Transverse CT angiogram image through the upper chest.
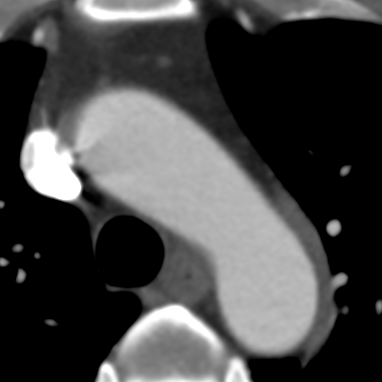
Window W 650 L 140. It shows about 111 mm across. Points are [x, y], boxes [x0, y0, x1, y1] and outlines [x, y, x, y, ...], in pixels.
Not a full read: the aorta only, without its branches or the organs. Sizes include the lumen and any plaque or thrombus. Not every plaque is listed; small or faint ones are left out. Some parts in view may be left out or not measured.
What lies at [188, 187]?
Contrast-filled lumen of the aortic arch.
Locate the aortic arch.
Outline [113, 92, 147, 94, 203, 131, 295, 237, 316, 284, 314, 313, 297, 342, 279, 351, 248, 346, 232, 330, 223, 309, 213, 253, 145, 208, 108, 190, 80, 160, 75, 150, 78, 122, 99, 97].
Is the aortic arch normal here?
Unremarkable.
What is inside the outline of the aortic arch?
Contrast-filled lumen: near 270 HU.
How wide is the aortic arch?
Cut lengthwise, about 29 mm wide.